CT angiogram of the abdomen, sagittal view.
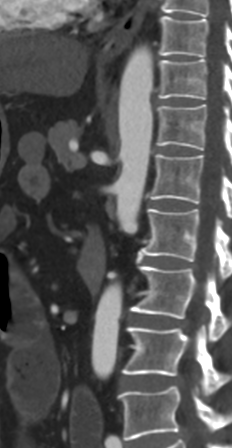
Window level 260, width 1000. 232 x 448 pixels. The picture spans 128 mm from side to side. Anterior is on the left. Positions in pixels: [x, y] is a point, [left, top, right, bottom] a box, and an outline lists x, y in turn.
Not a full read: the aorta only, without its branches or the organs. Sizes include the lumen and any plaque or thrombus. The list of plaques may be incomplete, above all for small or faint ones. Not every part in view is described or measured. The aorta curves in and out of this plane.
Findings:
Aorta from the diaphragm to the abdominal part [110, 48, 152, 231]: unremarkable, greatest width here about 18 mm.
Abdominal aorta [92, 286, 120, 375]: unremarkable, up to about 13 mm wide on this picture.
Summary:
Normal aorta here.